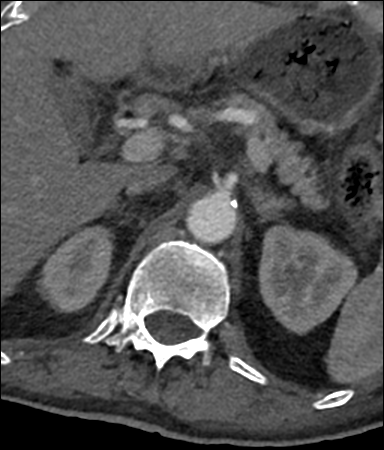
Transverse CT angiography image through the abdomen.
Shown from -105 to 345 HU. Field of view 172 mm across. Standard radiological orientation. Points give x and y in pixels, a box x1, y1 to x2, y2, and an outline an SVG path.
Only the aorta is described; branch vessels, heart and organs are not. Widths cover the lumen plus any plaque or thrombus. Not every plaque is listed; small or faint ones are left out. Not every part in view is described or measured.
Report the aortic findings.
Abdominal aorta: x1=188 y1=185 x2=240 y2=242
- finding: not aneurysmal, dissected or narrowed
- size: diameter about 25 mm
- contrast-filled lumen: near 200 HU
- non-calcified plaque or thrombus: outline M208 185H215L216 190L192 201L194 193Z, along the right anterior wall, about 50 HU
- wall calcification: (x=234, y=203), along the left anterior wall